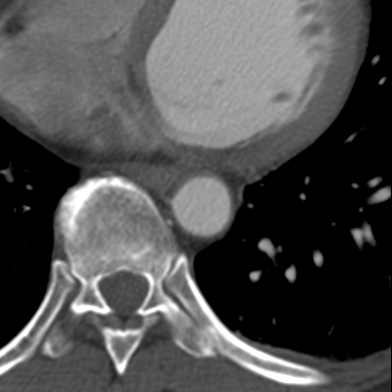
Axial CT angiography image of the chest.
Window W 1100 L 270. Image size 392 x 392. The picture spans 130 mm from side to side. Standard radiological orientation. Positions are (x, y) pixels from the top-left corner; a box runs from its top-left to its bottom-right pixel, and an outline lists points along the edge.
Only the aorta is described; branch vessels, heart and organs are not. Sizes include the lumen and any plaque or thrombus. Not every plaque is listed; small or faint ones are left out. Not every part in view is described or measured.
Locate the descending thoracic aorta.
Outline (196, 178) (213, 178) (225, 188) (229, 198) (225, 223) (210, 234) (194, 234) (188, 230) (173, 208) (173, 199).
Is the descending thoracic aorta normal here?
Single lumen, without aneurysm or stenosis.
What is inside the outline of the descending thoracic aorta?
Lumen: near 390 HU.
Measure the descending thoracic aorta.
19 x 18 mm.